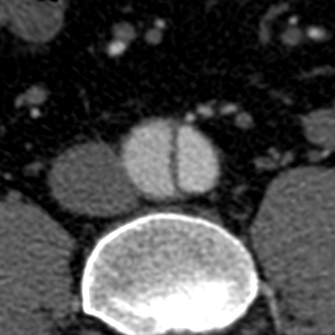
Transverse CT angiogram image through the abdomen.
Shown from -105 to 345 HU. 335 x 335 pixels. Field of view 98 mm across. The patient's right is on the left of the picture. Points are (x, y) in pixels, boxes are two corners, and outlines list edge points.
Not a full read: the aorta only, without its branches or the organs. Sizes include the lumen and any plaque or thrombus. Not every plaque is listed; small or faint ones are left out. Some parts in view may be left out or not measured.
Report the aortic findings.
Abdominal aorta: outline (155, 121) (190, 125) (209, 142) (218, 175) (208, 189) (146, 193) (129, 179) (122, 167) (122, 145) (136, 128)
- finding: dissected, with a true and a false lumen
- size: 29 x 21 mm
- true lumen: outline (181, 125) (190, 125) (199, 132) (216, 156) (218, 175) (204, 191) (185, 191) (178, 186) (175, 138), along the left wall, about 200 HU
- false lumen: (147, 157), along the right wall, near 180 HU